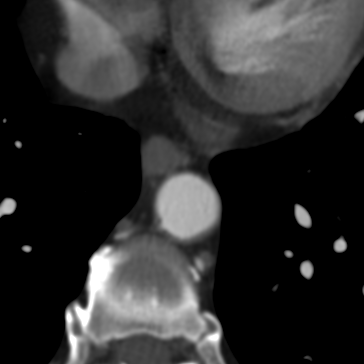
CT angiogram of the chest, axial slice.
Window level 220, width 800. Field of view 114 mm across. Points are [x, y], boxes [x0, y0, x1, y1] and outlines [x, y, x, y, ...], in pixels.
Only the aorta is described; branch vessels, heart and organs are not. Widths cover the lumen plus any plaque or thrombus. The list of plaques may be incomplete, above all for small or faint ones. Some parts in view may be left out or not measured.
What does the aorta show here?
Descending aorta [157, 173, 218, 238]: not aneurysmal, dissected or narrowed, diameter about 20 mm.